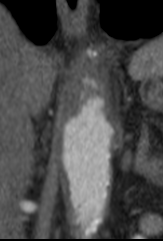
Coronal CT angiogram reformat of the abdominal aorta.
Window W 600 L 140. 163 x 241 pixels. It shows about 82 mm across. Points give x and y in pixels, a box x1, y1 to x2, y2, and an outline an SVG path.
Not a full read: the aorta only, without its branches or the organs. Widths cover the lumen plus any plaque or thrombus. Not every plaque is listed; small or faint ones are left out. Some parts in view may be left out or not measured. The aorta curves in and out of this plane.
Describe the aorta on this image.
Aorta from the diaphragm to the abdominal part x1=60 y1=62 x2=115 y2=235: no dissection or stenosis seen; the true width is hard to judge on this cut, greatest width here about 24 mm. Lumen: outline M94 98L102 101L99 110L105 122L112 129L104 151L108 157V168L105 174L107 185L100 193L105 199L100 214L82 224L71 201L70 179L63 162L64 133L68 121L78 117L83 107L87 106V101Z. Non-calcified plaque or thrombus: (x=75, y=225); (x=88, y=86).